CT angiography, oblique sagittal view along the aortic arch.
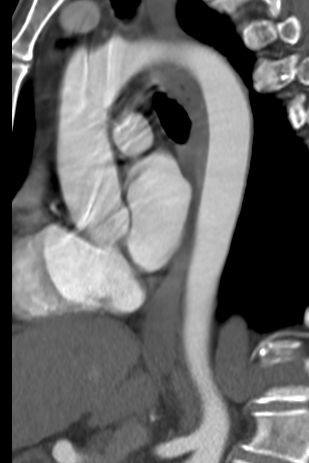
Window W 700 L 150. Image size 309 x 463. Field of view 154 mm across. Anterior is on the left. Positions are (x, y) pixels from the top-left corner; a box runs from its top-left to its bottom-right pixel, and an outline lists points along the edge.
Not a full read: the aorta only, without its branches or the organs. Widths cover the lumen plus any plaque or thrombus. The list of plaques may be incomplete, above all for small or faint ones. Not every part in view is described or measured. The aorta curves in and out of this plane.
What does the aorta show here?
Aorta from the ascending part to the diaphragm outline (109, 40) (210, 49) (228, 65) (247, 101) (243, 189) (207, 331) (207, 366) (228, 416) (219, 462) (185, 462) (193, 454) (190, 435) (203, 418) (185, 353) (184, 320) (208, 150) (206, 103) (187, 67) (168, 59) (144, 66) (107, 111) (122, 204) (64, 199) (57, 159) (62, 81) (77, 53): single lumen, without aneurysm or stenosis, up to about 28 mm wide on this picture.